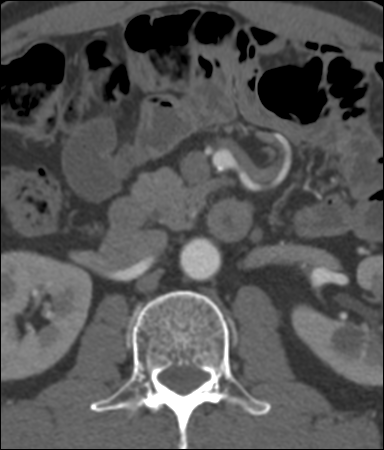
Transverse CT angiogram image through the abdomen.
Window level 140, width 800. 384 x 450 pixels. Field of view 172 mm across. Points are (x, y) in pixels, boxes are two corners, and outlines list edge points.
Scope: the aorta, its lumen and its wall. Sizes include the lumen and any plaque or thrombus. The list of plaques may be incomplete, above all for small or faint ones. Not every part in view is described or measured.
Findings:
Abdominal aorta (182, 240)-(218, 278): not aneurysmal, dissected or narrowed, measuring 18 by 16 mm.
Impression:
No aneurysm, dissection or stenosis here.